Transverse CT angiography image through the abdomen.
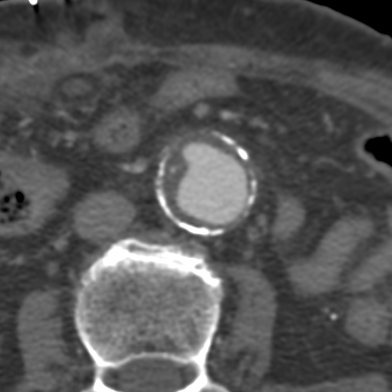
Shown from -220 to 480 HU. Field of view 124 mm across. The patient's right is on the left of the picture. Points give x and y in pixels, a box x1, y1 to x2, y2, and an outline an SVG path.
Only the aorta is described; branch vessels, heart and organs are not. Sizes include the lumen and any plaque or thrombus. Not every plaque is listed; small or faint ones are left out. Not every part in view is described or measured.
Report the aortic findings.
Abdominal aorta x1=155 y1=132 x2=256 y2=235: aneurysmal, about 32 mm across. Patent lumen: outline M190 144H206L232 157L243 170L248 204L232 220L209 222L196 218L178 204V190L189 171L184 150Z, about 250 HU. Non-calcified plaque or thrombus: (x=173, y=158), on the right anterior side, near 40 HU. Wall calcification: (x=192, y=229), on the right posterior side; (x=228, y=140), along the left anterior wall; (x=243, y=154), on the left anterior side.